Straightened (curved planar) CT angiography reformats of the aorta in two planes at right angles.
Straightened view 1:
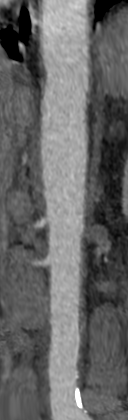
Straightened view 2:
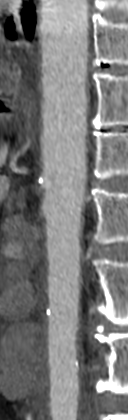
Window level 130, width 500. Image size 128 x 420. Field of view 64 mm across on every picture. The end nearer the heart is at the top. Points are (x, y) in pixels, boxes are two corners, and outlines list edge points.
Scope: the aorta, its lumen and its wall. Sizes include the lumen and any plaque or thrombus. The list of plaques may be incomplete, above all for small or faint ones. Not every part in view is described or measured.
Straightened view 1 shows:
Aorta from the descending thoracic part to the abdominal part outline (42, 0) (87, 0) (91, 79) (85, 94) (92, 99) (84, 111) (88, 163) (78, 299) (85, 363) (77, 394) (90, 419) (54, 419) (49, 402) (44, 313) (50, 310) (51, 270) (39, 262) (49, 251) (50, 228) (37, 172) (43, 97) (35, 61) (42, 55): no aneurysm, dissection or stenosis, up to about 24 mm wide on this picture. Non-calcified wall material: outline (40, 56) (43, 59) (46, 74) (43, 91) (40, 90) (41, 74) (35, 61); (80, 364).
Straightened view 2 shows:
Aorta from the descending thoracic part to the abdominal part outline (40, 0) (87, 0) (89, 7) (88, 154) (78, 237) (78, 303) (83, 326) (78, 341) (83, 361) (76, 419) (50, 415) (50, 371) (44, 369) (49, 261) (47, 220) (41, 208) (44, 191) (35, 183) (43, 165) (43, 98) (41, 76) (36, 72) (41, 51): single lumen, without aneurysm or stenosis, up to about 25 mm wide on this picture. Non-calcified wall material: (79, 330); (79, 350). Wall calcification: (40, 180).
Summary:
No aneurysm, dissection or stenosis here. Atherosclerosis, with calcified plaque and non-calcified plaque or thrombus.